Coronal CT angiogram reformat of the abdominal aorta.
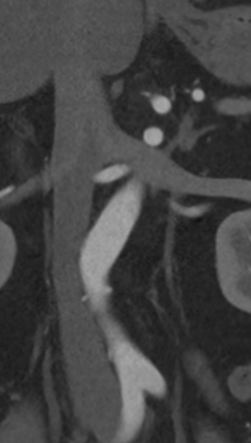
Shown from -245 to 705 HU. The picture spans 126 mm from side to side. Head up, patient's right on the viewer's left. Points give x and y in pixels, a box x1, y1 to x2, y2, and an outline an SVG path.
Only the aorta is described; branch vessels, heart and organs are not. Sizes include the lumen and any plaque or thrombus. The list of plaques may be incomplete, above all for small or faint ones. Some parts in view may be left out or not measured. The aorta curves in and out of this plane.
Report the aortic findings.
Abdominal aorta outline M128 185L138 187L136 217L105 275V285L110 289L105 296L103 310L94 309L83 281L80 262L82 249L104 209Z: unremarkable, up to about 17 mm wide on this picture.
Abdominal aorta outline M104 322L118 328V332L153 366L163 380V391L147 389L122 391L118 369L114 357L110 354V343Z: unremarkable, greatest width here about 17 mm.